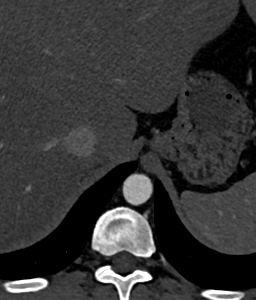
Transverse CT angiogram image through the aorta.
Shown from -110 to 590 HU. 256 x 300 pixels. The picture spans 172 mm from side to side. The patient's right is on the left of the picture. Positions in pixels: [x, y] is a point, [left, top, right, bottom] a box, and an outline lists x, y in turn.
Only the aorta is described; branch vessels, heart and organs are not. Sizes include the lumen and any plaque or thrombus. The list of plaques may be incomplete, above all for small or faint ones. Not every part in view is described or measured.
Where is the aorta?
[123, 174, 151, 204].
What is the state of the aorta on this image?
Not aneurysmal, dissected or narrowed.
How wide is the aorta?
21 x 19 mm.
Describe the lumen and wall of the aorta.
Patent lumen: near 340 HU.